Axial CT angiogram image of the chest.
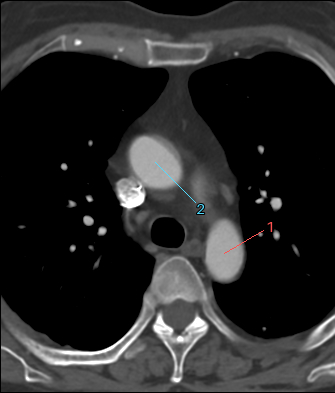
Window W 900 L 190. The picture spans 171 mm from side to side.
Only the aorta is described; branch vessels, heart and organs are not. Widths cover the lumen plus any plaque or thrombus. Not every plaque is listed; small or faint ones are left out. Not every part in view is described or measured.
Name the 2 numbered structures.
1. Contrast-filled lumen of the descending aorta.
2. Contrast-filled lumen of the ascending aorta.
No aneurysm, dissection or stenosis here.